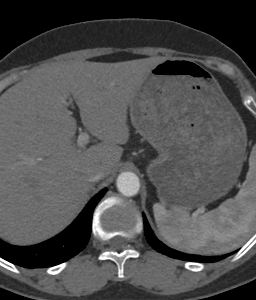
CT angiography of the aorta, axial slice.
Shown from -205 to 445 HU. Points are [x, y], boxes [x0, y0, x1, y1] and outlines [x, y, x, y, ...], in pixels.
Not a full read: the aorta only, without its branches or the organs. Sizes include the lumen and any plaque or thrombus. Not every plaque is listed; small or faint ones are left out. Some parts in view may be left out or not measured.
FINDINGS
Aorta outline [126, 171, 134, 173, 139, 182, 137, 192, 129, 196, 123, 195, 117, 187, 117, 178, 119, 174]: single lumen, without aneurysm or stenosis.
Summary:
No aneurysm, dissection or stenosis here.